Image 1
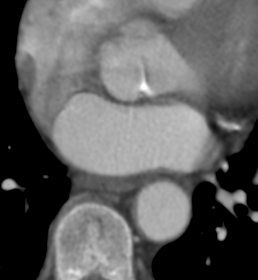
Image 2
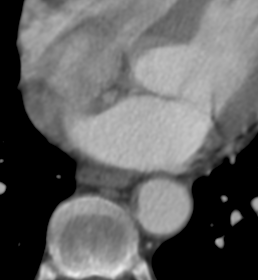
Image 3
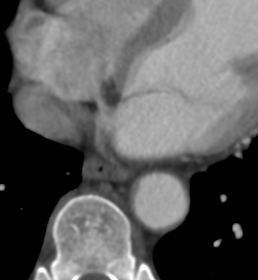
CT angiogram of the aorta, axial stack going downward.
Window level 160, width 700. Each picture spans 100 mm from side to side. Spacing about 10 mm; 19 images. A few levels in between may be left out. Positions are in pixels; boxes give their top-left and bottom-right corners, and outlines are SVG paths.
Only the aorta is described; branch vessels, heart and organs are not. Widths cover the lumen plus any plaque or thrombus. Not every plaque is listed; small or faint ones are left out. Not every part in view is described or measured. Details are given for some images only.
Image 3. Descending thoracic aorta outline M154 171H165L173 176L181 184L186 199L182 217L161 231H151L138 225L128 208V197L133 185Z: single lumen, without aneurysm or stenosis, measuring 24 by 22 mm. Non-calcified plaque or thrombus: (x=131, y=206), along the right wall.
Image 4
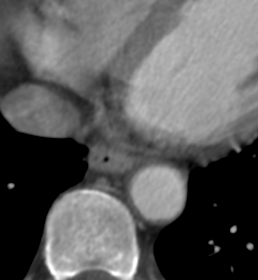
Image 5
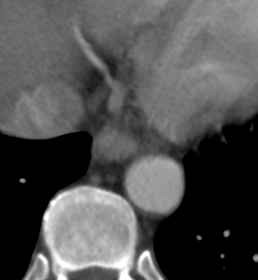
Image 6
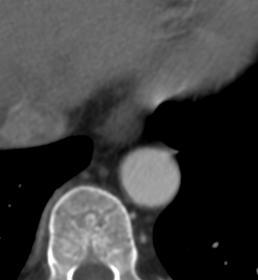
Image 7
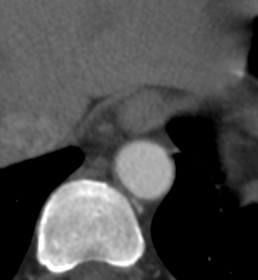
Image 6. Descending thoracic aorta outline M139 150L165 152L177 170V185L163 203H137L123 184V164Z: not aneurysmal, dissected or narrowed, diameter about 22 mm.
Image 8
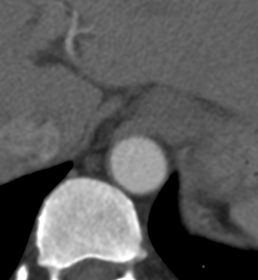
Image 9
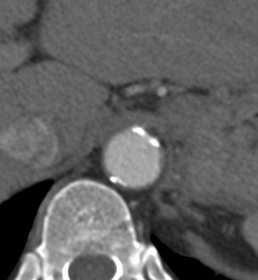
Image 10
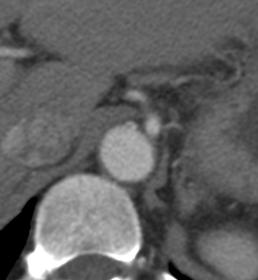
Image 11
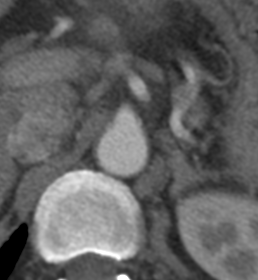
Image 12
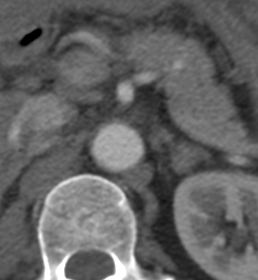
Image 8. Aorta outline M133 137L147 138L153 142L165 161L162 180L147 191L126 189L112 173L114 147Z: single lumen, without aneurysm or stenosis, diameter about 21 mm.
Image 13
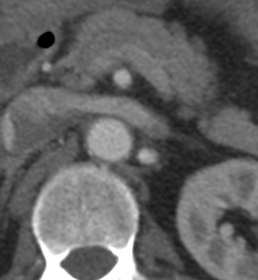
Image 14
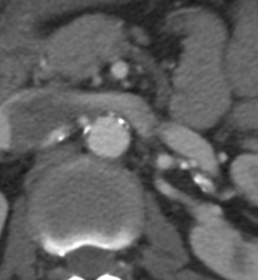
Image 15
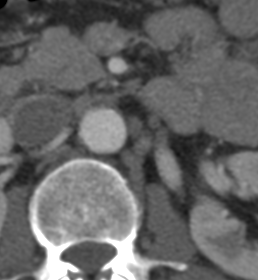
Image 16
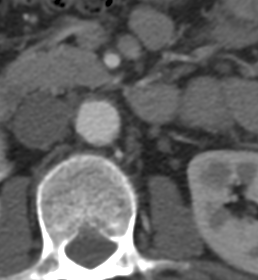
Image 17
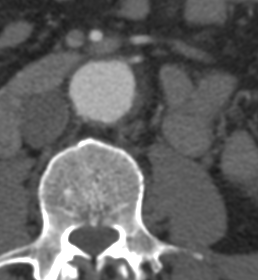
Image 17. Abdominal aorta outline M97 57H118L128 62L143 82L141 106L128 122L118 127H97L83 120L76 113L69 95L73 74Z: aneurysmal, diameter about 28 mm. Lumen: (x=103, y=90). Non-calcified plaque or thrombus: (x=137, y=100), along the left posterior wall.
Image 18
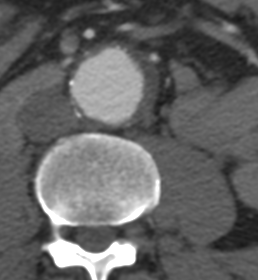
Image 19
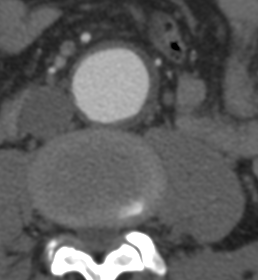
Image 18. Abdominal aorta outline M100 47L132 50L142 55L156 74L155 99L146 113L127 127H106L92 118L79 117L74 112L71 78L81 61Z: aneurysmal dilatation, measuring 34 by 31 mm. Lumen: (x=108, y=86). Non-calcified plaque or thrombus: (x=149, y=86), along the left wall. Wall calcification: (x=72, y=83), along the right wall.
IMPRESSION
Aneurysm of the abdominal aorta, seen from images 17 to 19, widest on image 19 (short axis about 32 mm). Calcified plaque and non-calcified plaque or thrombus.